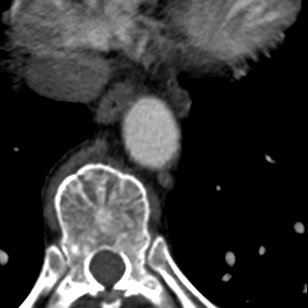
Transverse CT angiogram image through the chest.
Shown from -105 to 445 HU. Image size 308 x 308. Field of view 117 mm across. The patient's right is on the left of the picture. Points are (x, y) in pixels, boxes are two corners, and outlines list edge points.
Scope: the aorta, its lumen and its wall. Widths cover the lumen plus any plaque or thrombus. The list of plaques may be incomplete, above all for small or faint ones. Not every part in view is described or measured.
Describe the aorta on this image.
Descending aorta outline (141, 99) (152, 99) (163, 104) (180, 123) (182, 150) (173, 166) (143, 163) (127, 152) (125, 120): single lumen, without aneurysm or stenosis, 27 x 22 mm. Patent lumen: near 260 HU.